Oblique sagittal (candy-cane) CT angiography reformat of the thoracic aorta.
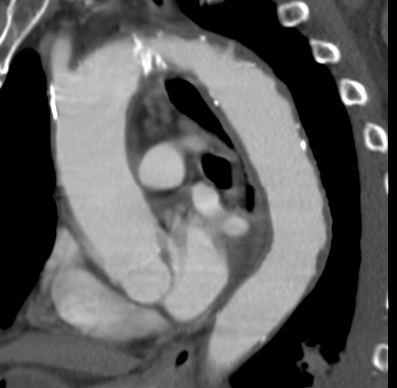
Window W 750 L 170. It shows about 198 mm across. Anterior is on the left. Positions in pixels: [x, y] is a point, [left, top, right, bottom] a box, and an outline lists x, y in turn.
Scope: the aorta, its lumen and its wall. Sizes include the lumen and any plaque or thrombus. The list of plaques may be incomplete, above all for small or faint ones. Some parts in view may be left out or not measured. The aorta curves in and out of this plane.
FINDINGS
Aorta from the ascending part to the descending thoracic part [48, 21, 330, 372]: mildly dilated in the arch and in the descending part, greatest width here about 38 mm. Non-calcified wall material: outline [149, 21, 189, 23, 199, 34, 191, 40, 186, 40, 179, 35, 168, 35, 169, 29, 163, 28, 155, 31, 151, 37, 145, 38, 141, 34, 147, 33, 146, 30, 128, 29, 132, 25, 139, 26]; outline [211, 321, 214, 322, 214, 327, 207, 347, 207, 361, 210, 366, 199, 368, 199, 359, 202, 355, 202, 334, 207, 330, 206, 326]; outline [210, 33, 228, 36, 231, 41, 249, 49, 253, 56, 260, 57, 267, 70, 272, 71, 274, 76, 271, 77, 264, 73, 252, 60, 237, 60, 234, 57, 232, 43, 230, 47, 223, 49, 218, 45, 208, 43, 206, 35]. Calcified plaque: [53, 107]; [146, 67]; [216, 102]; [303, 144].
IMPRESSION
Mild dilatation of the aortic arch and descending aorta. Atherosclerosis, with calcified and non-calcified wall material.